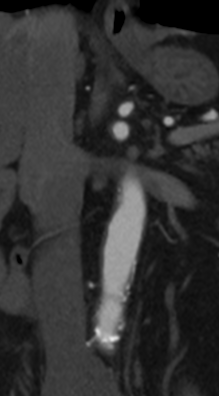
CT angiogram of the abdomen, coronal view.
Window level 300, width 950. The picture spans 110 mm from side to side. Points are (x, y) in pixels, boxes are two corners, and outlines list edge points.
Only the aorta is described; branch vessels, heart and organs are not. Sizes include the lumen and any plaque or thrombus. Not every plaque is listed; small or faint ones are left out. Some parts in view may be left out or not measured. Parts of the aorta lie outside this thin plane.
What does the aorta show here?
Abdominal aorta outline (128, 183) (141, 195) (143, 231) (132, 260) (135, 269) (125, 282) (125, 300) (118, 303) (125, 317) (116, 322) (124, 325) (122, 335) (104, 342) (96, 328) (100, 320) (92, 318) (100, 316) (96, 313) (106, 298) (105, 267) (100, 264) (105, 257) (104, 224) (119, 190): single lumen, without aneurysm or stenosis, up to about 17 mm wide on this picture. Patent lumen: outline (128, 183) (133, 183) (141, 195) (142, 218) (132, 265) (129, 267) (130, 270) (121, 287) (121, 298) (118, 300) (119, 318) (113, 330) (110, 331) (106, 326) (100, 325) (100, 313) (106, 298) (105, 248) (109, 238) (109, 226) (123, 203). Wall calcification: (112, 338).